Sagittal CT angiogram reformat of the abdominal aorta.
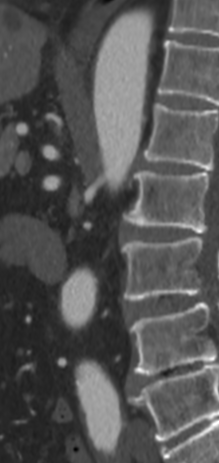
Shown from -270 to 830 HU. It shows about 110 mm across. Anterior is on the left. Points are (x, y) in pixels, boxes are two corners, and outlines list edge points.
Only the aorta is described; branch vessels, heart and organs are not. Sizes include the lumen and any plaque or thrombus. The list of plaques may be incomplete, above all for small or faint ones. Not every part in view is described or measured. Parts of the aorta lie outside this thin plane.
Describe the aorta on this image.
Aorta from the descending thoracic part to the abdominal part outline (126, 13) (146, 13) (149, 16) (150, 32) (146, 54) (140, 136) (125, 177) (117, 187) (111, 187) (107, 180) (99, 179) (104, 177) (104, 165) (94, 112) (95, 71) (99, 51) (107, 33) (111, 26): no aneurysm, dissection or stenosis, greatest width here about 26 mm.
Abdominal aorta outline (77, 270) (88, 270) (91, 276) (97, 279) (94, 283) (94, 297) (98, 304) (94, 306) (92, 313) (85, 320) (89, 324) (84, 327) (67, 322) (62, 310) (64, 283): no aneurysm, dissection or stenosis, greatest width here about 16 mm.
Abdominal aorta outline (82, 363) (95, 363) (111, 386) (119, 393) (117, 395) (118, 404) (124, 414) (120, 418) (119, 432) (89, 432) (87, 421) (79, 419) (80, 398) (75, 392) (78, 386) (75, 376): no aneurysm, dissection or stenosis, greatest width here about 20 mm. Non-calcified plaque or thrombus: (82, 415), near 50 HU.